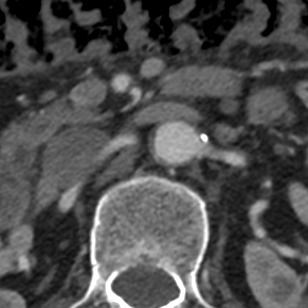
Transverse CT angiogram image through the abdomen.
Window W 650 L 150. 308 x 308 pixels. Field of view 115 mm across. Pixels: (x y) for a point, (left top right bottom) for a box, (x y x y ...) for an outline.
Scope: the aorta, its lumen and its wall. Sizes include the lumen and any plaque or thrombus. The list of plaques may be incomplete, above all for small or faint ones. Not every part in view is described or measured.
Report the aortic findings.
Abdominal aorta (155 122 203 161): single lumen, without aneurysm or stenosis, measuring 18 by 14 mm.